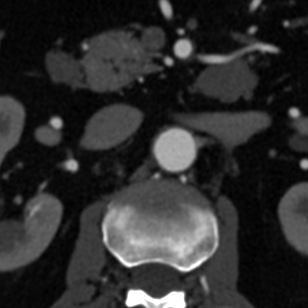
Transverse CT angiogram image through the abdomen.
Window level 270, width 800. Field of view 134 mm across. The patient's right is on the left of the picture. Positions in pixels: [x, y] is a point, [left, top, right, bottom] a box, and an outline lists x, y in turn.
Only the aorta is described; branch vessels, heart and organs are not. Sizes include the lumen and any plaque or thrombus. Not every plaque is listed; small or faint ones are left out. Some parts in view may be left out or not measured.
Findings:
Abdominal aorta outline [165, 124, 180, 124, 197, 141, 194, 159, 179, 171, 164, 169, 151, 153, 151, 141, 155, 131]: no aneurysm, dissection or stenosis, about 21 mm across.
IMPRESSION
No aneurysm, dissection or stenosis here.